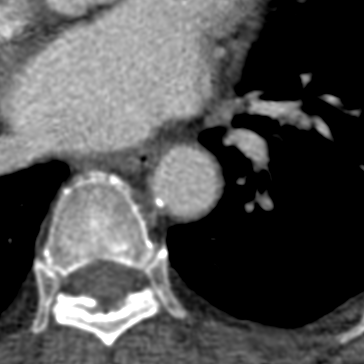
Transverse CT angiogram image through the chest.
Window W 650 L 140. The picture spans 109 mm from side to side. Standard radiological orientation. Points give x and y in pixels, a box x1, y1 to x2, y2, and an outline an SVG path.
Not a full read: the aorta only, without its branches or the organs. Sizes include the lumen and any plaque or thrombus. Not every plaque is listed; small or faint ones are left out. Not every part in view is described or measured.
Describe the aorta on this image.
[{"segment": "descending thoracic aorta", "location": "x1=148 y1=147 x2=216 y2=217", "finding": "no aneurysm, dissection or stenosis", "size": "about 21 mm across", "calcified plaque": "(x=159, y=202), along the right posterior wall"}]